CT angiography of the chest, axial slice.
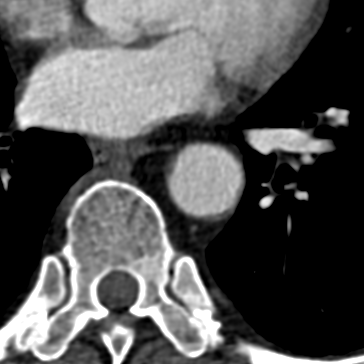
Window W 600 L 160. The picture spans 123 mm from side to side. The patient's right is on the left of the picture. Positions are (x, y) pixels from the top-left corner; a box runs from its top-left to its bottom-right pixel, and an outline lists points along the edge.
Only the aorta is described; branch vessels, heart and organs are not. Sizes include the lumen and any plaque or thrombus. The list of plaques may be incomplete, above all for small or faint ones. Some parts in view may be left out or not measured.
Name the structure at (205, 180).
Patent lumen of the descending thoracic aorta.
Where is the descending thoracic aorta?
(168, 145)-(241, 219).
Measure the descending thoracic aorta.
About 25 mm across.
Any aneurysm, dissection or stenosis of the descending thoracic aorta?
Not aneurysmal, dissected or narrowed.
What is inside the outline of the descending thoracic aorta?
Patent lumen: about 270 HU.